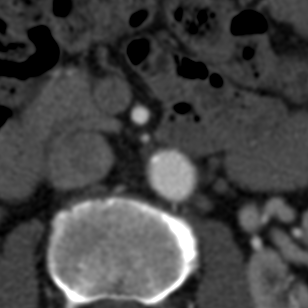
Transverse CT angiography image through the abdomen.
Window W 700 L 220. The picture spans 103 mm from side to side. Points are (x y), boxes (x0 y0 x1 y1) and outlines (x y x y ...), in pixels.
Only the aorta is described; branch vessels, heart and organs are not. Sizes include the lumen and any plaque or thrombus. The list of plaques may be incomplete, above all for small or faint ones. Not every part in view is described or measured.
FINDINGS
Abdominal aorta (149 149 194 200): not aneurysmal, dissected or narrowed, measuring 18 by 15 mm. Contrast-filled lumen: near 330 HU.
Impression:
No aneurysm, dissection or stenosis here.